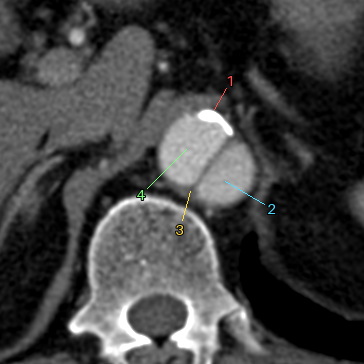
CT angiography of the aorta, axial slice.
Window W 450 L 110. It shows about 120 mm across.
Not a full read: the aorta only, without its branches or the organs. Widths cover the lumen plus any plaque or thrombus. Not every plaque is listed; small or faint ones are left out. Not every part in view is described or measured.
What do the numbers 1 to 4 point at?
1. Wall calcification in the aorta.
2. False lumen of the aorta.
3. Non-calcified wall material in the aorta.
4. True lumen of the aorta.
Dissection of the aorta. Aortic wall calcification.